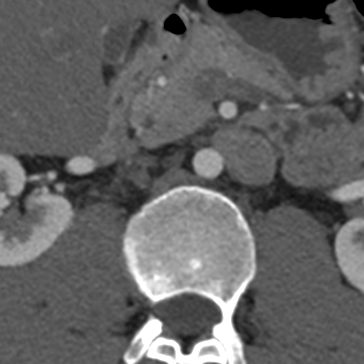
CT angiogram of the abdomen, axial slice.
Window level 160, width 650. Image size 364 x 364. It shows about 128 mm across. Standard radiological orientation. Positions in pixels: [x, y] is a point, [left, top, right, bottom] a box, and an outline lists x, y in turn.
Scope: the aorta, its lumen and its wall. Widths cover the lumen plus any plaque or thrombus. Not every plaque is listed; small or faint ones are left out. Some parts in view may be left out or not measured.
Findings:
Abdominal aorta outline [202, 150, 220, 156, 220, 168, 214, 174, 200, 174, 196, 170, 196, 156]: single lumen, without aneurysm or stenosis, 9 x 9 mm.
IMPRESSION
No aneurysm, dissection or stenosis here.